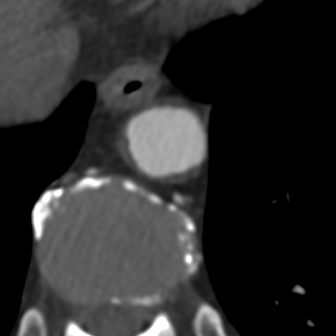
CT angiography of the aorta, axial slice.
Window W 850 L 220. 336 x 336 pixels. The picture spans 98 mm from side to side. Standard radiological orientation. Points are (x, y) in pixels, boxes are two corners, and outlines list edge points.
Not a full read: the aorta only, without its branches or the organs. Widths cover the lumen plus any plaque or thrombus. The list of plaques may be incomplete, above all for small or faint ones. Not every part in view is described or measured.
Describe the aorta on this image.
[{"segment": "aorta", "location": "(120, 108)-(204, 176)", "finding": "single lumen, without aneurysm or stenosis", "size": "25 x 20 mm", "lumen": "about 350 HU", "non-calcified plaque or thrombus": "(124, 141), on the right side, near 50 HU"}]